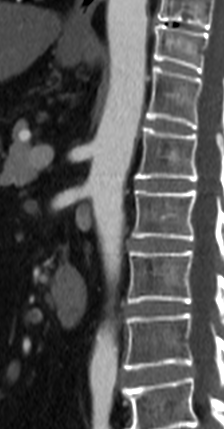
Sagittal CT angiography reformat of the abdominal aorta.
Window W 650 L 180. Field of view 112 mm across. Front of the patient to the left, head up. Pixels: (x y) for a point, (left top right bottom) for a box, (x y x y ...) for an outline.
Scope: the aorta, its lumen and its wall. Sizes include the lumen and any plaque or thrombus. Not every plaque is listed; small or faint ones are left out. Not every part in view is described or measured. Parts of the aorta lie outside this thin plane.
FINDINGS
Aorta from the descending thoracic part to the abdominal part outline (110 0 145 0 146 19 142 98 131 152 121 182 119 206 121 218 116 272 110 272 106 262 105 244 98 225 94 200 88 191 93 164 93 156 90 154 91 144 98 136 112 87 108 22): single lumen, without aneurysm or stenosis, greatest width here about 19 mm.
Abdominal aorta (92 334 115 400): not aneurysmal, dissected or narrowed, up to about 12 mm wide on this picture.
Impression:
No aneurysm, dissection or stenosis here.